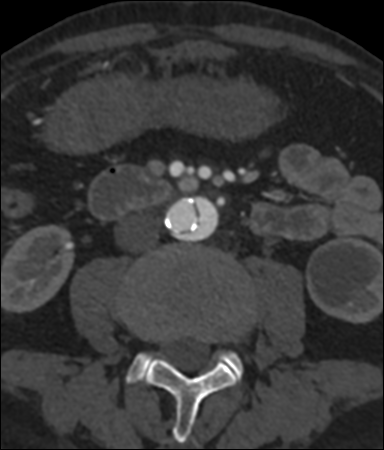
Transverse CT angiogram image through the abdomen.
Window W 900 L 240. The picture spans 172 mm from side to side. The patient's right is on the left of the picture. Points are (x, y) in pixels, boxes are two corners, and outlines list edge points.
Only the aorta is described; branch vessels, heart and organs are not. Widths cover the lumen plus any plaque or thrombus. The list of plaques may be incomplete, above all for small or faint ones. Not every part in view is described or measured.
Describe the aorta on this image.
[{"segment": "abdominal aorta", "location": "outline (195, 197) (206, 198) (215, 207) (215, 227) (201, 239) (179, 239) (165, 225) (165, 212) (180, 198)", "finding": "dissection, with two lumens", "size": "24 x 20 mm", "true lumen": "outline (180, 203) (192, 206) (195, 211) (189, 218) (191, 224) (186, 229) (186, 235) (173, 227) (171, 222) (173, 212) (170, 207), on the right side", "false lumen": "outline (195, 197) (206, 198) (215, 207) (216, 224) (206, 237) (186, 240) (186, 236) (195, 233) (203, 225) (203, 217) (194, 202), along the left wall, about 380 HU", "wall calcification": "(168, 224), on the right side; (190, 200), along the anterior wall; (193, 227), along the left posterior wall"}]